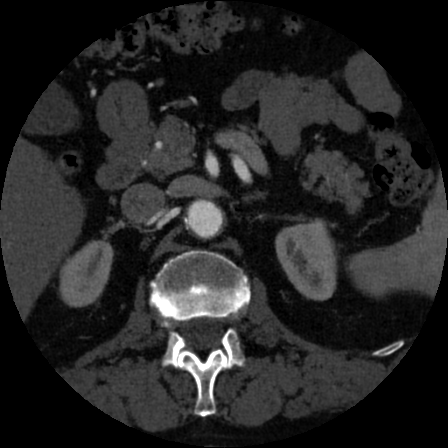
Axial CT image of the abdomen.
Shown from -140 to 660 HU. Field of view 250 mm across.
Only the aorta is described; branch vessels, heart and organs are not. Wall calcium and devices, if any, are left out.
Aortic parts shown: abdominal aorta.
IMPRESSION
Contrast-enhanced, arterial phase. The aortic blood measures about 390 HU. No aneurysm or dissection.